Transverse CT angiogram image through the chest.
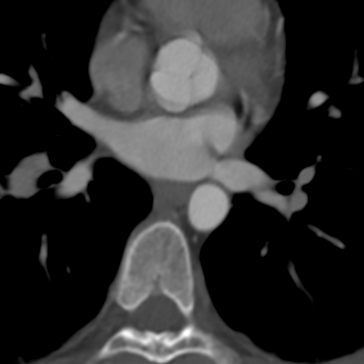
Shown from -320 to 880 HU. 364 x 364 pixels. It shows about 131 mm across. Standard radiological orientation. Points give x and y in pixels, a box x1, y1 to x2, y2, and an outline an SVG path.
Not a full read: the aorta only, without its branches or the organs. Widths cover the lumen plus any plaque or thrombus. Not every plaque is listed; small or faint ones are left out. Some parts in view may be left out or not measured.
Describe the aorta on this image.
[{"segment": "descending thoracic aorta", "location": "x1=190 y1=187 x2=226 y2=227", "finding": "unremarkable", "size": "measuring 15 by 13 mm"}]